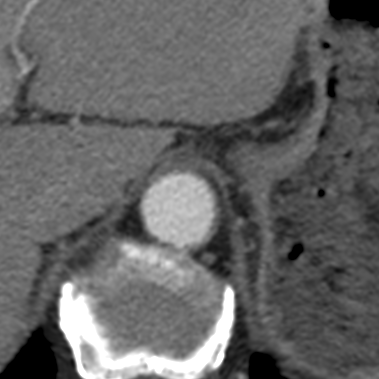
CT angiography of the aorta, axial slice.
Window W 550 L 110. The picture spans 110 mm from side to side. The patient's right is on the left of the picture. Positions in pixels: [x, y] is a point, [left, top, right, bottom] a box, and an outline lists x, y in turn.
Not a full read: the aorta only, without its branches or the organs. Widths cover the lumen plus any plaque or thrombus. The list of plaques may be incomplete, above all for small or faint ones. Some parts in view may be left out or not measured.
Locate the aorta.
[145, 175, 211, 243].
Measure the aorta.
About 20 mm across.
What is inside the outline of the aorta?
Contrast-filled lumen: about 240 HU.
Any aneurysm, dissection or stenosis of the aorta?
Single lumen, without aneurysm or stenosis.